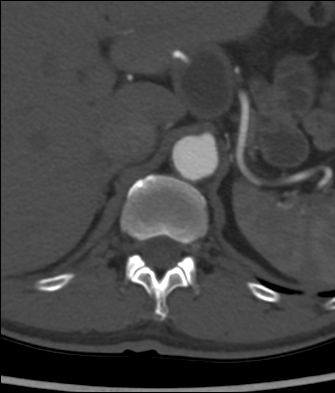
Axial CT angiogram image of the aorta.
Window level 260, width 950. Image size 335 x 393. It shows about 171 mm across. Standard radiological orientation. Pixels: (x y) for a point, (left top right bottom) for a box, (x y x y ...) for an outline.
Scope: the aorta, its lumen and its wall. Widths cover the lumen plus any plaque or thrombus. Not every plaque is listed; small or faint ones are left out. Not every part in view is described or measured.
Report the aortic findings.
[{"segment": "aorta", "location": "outline (200 135 209 135 214 139 216 166 207 175 187 178 174 164 173 149 182 138)", "finding": "no aneurysm, dissection or stenosis", "size": "24 x 22 mm", "patent lumen": "about 410 HU"}]